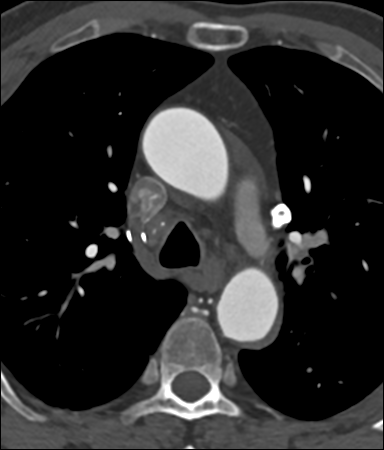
CT angiography of the chest, axial slice.
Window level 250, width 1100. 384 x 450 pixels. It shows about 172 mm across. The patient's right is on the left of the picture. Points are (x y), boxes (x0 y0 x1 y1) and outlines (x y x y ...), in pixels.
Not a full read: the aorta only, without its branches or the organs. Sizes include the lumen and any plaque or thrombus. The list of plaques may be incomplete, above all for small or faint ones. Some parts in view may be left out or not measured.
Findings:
Ascending aorta (143 108 227 197): single lumen, without aneurysm or stenosis, about 33 mm wide, cut at a slant. Lumen: about 570 HU.
Descending aorta (218 269 281 347): no aneurysm, dissection or stenosis, short axis about 29 mm (oblique cut). Lumen: about 530 HU. Non-calcified wall material: outline (278 310 281 310 281 324 268 342 252 347 237 347 231 342 231 339 255 341 262 338 270 329), along the left posterior wall, about 60 HU.
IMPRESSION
No aneurysm, dissection or stenosis here. Atherosclerosis, with non-calcified plaque or thrombus.